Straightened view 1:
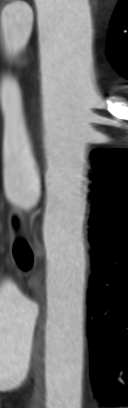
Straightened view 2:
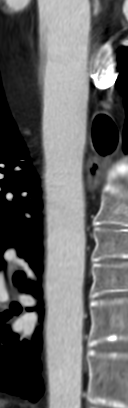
Straightened (curved planar) CT angiogram reformats of the aorta in two planes at right angles.
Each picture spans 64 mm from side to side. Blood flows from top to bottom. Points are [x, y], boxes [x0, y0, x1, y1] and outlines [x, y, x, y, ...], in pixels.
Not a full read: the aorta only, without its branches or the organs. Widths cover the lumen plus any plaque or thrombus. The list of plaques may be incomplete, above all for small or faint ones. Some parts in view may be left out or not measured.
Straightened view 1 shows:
Aorta from the ascending part to the descending thoracic part [36, 0, 101, 407]: not aneurysmal, dissected or narrowed, up to about 28 mm wide on this picture.
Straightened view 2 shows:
Aorta from the ascending part to the descending thoracic part [38, 0, 92, 407]: not aneurysmal, dissected or narrowed, up to about 26 mm wide on this picture.
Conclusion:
No aneurysm, dissection or stenosis here.